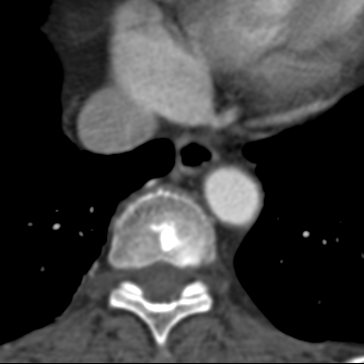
CT angiogram of the chest, axial slice.
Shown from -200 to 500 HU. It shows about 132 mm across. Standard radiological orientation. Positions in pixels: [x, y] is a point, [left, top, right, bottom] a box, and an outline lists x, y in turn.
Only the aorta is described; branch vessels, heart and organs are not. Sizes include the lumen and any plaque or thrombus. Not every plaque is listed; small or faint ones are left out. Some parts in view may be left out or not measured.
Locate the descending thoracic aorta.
[206, 169, 258, 223].
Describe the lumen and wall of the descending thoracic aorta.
Patent lumen: about 340 HU.
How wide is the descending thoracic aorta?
Measuring 22 by 18 mm.
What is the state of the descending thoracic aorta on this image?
Not aneurysmal, dissected or narrowed.